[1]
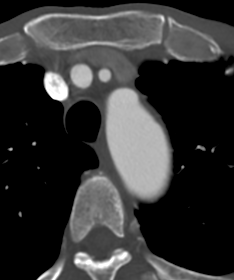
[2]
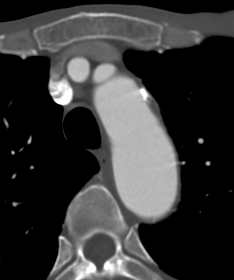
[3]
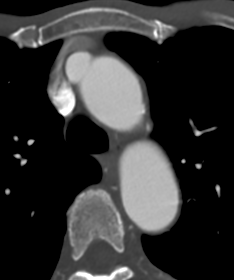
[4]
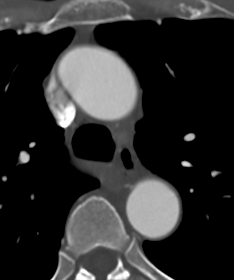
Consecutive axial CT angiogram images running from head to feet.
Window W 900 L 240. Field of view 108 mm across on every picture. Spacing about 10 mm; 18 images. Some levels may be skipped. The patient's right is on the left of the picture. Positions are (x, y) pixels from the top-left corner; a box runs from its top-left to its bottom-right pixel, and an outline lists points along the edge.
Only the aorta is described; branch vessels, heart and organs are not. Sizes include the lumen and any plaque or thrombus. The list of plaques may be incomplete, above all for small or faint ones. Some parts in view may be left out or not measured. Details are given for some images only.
Image 3. Ascending aorta (67, 52)-(141, 130): not aneurysmal, dissected or narrowed, short axis about 26 mm (oblique cut). Descending aorta (120, 142)-(177, 230): no aneurysm, dissection or stenosis, short axis about 26 mm (oblique cut).
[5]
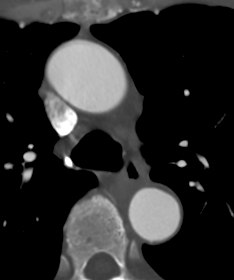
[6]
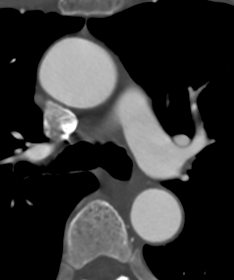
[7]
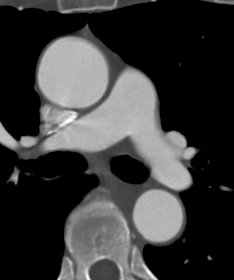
Image 5. Ascending aorta (48, 41)-(125, 112): single lumen, without aneurysm or stenosis, about 34 mm across. Descending aorta (129, 189)-(179, 240): not aneurysmal, dissected or narrowed, about 24 mm across.
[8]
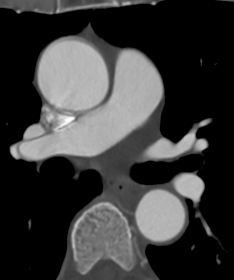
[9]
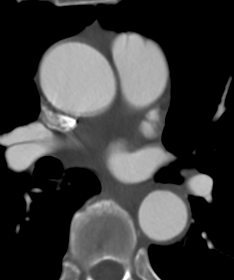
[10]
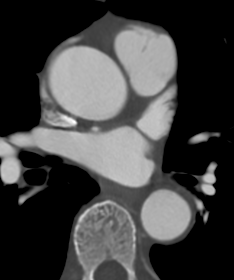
Image 10. Proximal ascending aorta (49, 46)-(125, 121): slightly wide (borderline), with no dissection or stenosis, 39 x 31 mm. Descending aorta (142, 190)-(189, 238): single lumen, without aneurysm or stenosis, diameter about 22 mm.
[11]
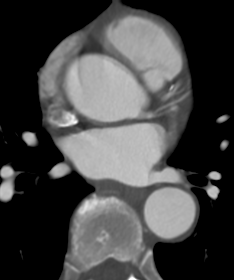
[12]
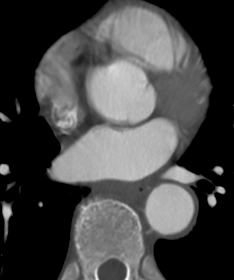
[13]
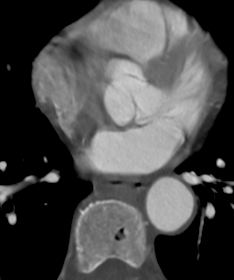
Image 11. Descending aorta (145, 189)-(195, 237): no aneurysm, dissection or stenosis, measuring 24 by 23 mm.
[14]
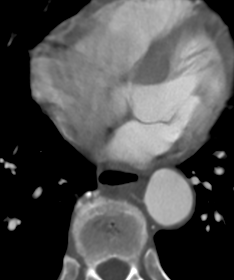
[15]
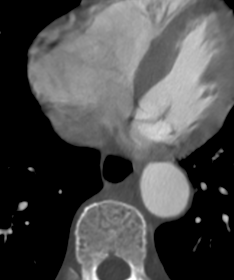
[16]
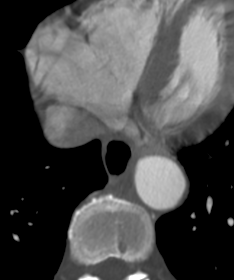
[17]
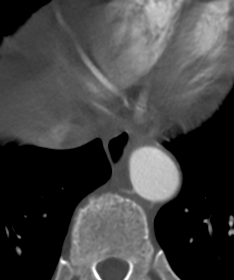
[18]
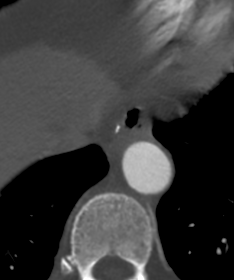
Image 18. Aorta (123, 142)-(170, 192): not aneurysmal, dissected or narrowed, 25 x 21 mm.
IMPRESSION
Borderline calibre of the proximal ascending aorta, seen on image 10. In the parts described, no dissection or stenosis on these images. Atherosclerosis, with aortic wall calcification.